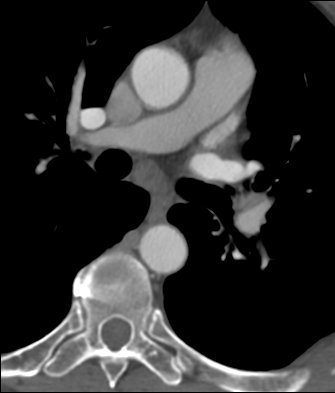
Axial CT angiography image of the chest.
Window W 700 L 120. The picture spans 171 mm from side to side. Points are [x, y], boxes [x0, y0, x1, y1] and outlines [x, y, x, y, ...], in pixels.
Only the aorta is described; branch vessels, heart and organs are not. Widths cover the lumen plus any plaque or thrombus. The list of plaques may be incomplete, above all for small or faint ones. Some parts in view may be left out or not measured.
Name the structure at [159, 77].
Lumen of the proximal ascending aorta.
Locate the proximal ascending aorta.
[132, 48, 188, 106].
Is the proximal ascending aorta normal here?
Not aneurysmal, dissected or narrowed.
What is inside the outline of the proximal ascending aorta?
Lumen: near 280 HU.
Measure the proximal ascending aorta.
About 29 mm across.
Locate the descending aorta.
[141, 227, 185, 271].
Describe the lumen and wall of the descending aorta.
Lumen: about 270 HU.
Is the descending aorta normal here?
Single lumen, without aneurysm or stenosis.
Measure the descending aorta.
Measuring 24 by 22 mm.